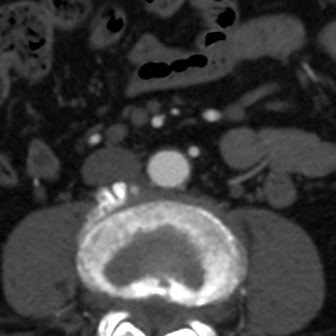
CT angiography of the abdomen, axial slice.
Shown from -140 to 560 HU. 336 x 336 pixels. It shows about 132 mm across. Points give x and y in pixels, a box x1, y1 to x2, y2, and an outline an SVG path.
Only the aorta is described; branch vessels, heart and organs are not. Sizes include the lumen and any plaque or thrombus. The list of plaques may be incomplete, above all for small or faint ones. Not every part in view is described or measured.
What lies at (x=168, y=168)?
Lumen of the abdominal aorta.
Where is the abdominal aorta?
Outline M158 153H177L186 162V175L178 183L159 184L153 179L149 163Z.
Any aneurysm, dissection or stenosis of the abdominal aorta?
Single lumen, without aneurysm or stenosis.
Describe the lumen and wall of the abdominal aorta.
Lumen: about 330 HU.
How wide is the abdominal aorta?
15 x 13 mm.